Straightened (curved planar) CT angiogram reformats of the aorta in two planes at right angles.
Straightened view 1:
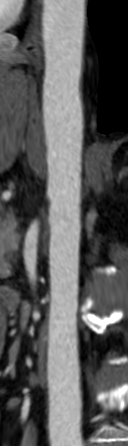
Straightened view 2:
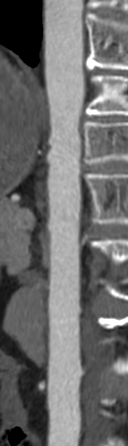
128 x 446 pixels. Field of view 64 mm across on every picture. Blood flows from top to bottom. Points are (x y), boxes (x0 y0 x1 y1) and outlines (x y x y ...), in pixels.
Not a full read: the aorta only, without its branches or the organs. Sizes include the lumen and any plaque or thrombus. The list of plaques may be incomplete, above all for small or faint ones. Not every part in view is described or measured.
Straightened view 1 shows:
Aorta from the descending thoracic part to the abdominal part (43 0 83 445): single lumen, without aneurysm or stenosis, greatest width here about 18 mm.
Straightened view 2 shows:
Aorta from the descending thoracic part to the abdominal part (45 0 82 445): no aneurysm, dissection or stenosis, greatest width here about 18 mm.
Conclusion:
No aneurysm, dissection or stenosis here.